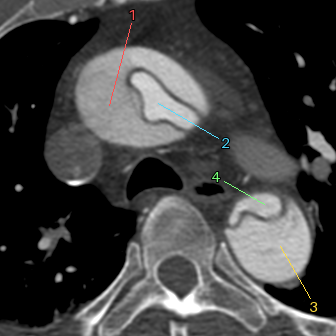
Axial CT angiogram image of the chest.
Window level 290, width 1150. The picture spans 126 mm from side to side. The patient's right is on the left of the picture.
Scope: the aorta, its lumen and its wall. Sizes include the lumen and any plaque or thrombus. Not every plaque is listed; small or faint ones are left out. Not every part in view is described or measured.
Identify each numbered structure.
1. False lumen of the ascending aorta.
2. True lumen of the ascending aorta.
3. False lumen of the descending aorta.
4. True lumen of the descending aorta.
Dissection of the ascending aorta and descending aorta. The ascending aorta is involved: Stanford type A.